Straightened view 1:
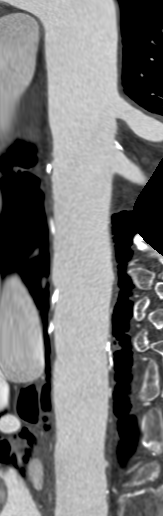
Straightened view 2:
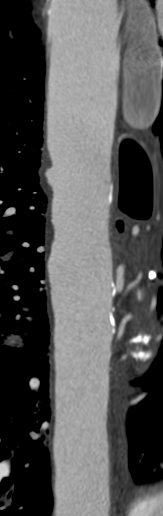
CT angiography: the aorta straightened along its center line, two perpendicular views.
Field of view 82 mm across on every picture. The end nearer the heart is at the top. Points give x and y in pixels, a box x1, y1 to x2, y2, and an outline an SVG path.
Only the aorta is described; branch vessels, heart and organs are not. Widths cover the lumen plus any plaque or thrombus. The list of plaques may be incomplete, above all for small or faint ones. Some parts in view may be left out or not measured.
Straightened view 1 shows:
Aorta from the ascending part to the descending thoracic part outline M34 0L113 1L117 92L136 109L115 122L114 138L125 160L111 178L108 209L113 282L105 435L111 515H54L56 335L48 326L55 316L53 187L45 170L53 140L44 26L18 8Z: borderline in width in the ascending part, below aneurysm size; no dissection or stenosis, greatest width here about 36 mm. Calcified plaque: (x=49, y=167); (x=51, y=328); (x=53, y=229); (x=55, y=296); (x=107, y=348); (x=119, y=147).
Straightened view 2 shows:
Aorta from the ascending part to the descending thoracic part outline M46 0H116L119 9V67L110 153L114 190L108 219L116 290L105 424L108 515H54L55 317L47 266L54 225L53 190L46 176L52 165L46 124L50 60L48 18L43 12Z: slightly wide in the ascending part (borderline), with no dissection or stenosis, up to about 36 mm wide on this picture. Calcified plaque: (x=110, y=198); (x=112, y=320); (x=114, y=291).
Summary:
Borderline calibre of the ascending aorta. Aortic wall calcification.